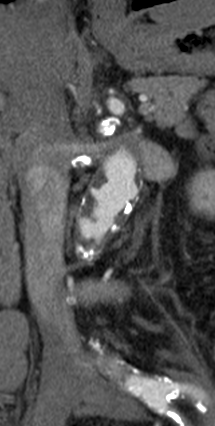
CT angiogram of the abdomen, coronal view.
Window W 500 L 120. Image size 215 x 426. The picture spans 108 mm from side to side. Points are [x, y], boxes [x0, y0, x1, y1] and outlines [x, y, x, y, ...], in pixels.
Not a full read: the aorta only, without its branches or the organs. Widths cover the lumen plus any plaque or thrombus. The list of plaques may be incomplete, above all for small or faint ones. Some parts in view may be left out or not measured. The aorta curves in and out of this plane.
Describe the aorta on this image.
Abdominal aorta outline [116, 153, 130, 155, 135, 168, 140, 169, 140, 196, 128, 216, 113, 224, 117, 230, 108, 233, 92, 258, 81, 258, 76, 248, 81, 230, 78, 219, 81, 201, 92, 191, 90, 188, 96, 183, 96, 177, 102, 176, 100, 169, 106, 168, 108, 157]: thickened wall, lumen only mildly narrowed, greatest width here about 22 mm. Lumen: outline [116, 153, 130, 155, 134, 162, 135, 171, 131, 174, 137, 195, 121, 205, 112, 217, 112, 226, 100, 238, 85, 238, 80, 220, 96, 222, 94, 211, 101, 203, 92, 190, 99, 191, 108, 182, 106, 162], near 240 HU. Non-calcified plaque or thrombus: [89, 208]; [92, 243]; [100, 181]. Wall calcification: [85, 254]; [114, 227]; [127, 209].